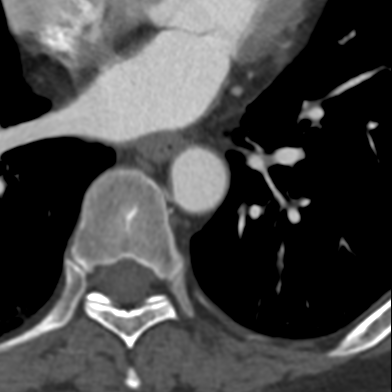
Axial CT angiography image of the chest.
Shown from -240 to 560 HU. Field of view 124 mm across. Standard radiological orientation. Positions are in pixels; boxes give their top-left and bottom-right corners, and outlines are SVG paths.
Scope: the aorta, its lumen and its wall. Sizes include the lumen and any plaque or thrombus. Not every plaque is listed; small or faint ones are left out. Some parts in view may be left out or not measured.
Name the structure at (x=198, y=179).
Lumen of the descending aorta.
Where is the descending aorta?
x1=170 y1=145 x2=226 y2=213.
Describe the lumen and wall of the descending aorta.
Lumen: about 330 HU.
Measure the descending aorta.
22 x 18 mm.
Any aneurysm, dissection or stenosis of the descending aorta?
Single lumen, without aneurysm or stenosis.